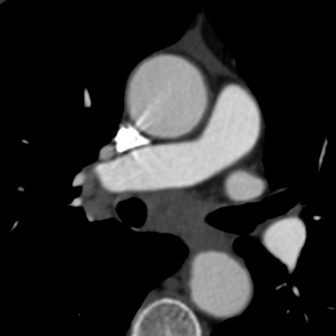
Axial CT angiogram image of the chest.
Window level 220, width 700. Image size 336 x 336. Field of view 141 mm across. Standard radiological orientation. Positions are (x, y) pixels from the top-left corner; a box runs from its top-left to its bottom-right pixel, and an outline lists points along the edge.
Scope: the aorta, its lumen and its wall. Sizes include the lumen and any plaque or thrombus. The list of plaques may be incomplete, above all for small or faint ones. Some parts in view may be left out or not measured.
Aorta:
Ascending aorta outline (160, 56) (179, 57) (192, 65) (199, 72) (205, 89) (202, 115) (189, 131) (178, 136) (157, 136) (144, 131) (136, 125) (129, 111) (129, 85) (133, 76) (146, 62): single lumen, without aneurysm or stenosis, about 34 mm across.
Descending thoracic aorta outline (208, 248) (223, 248) (235, 253) (248, 272) (248, 297) (231, 314) (214, 314) (200, 310) (185, 293) (184, 272) (188, 262) (197, 253): single lumen, without aneurysm or stenosis, diameter about 28 mm. Lumen: near 320 HU. Non-calcified wall material: (188, 278), on the right side; (232, 255), on the left anterior side.
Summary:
No aneurysm, dissection or stenosis here. Non-calcified plaque or thrombus.